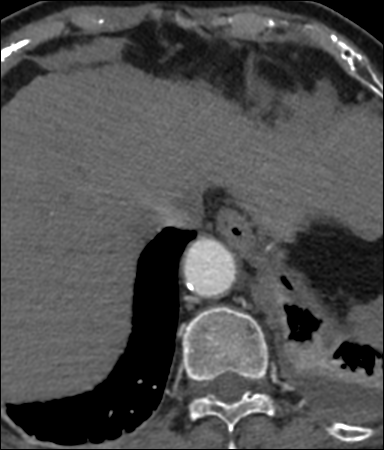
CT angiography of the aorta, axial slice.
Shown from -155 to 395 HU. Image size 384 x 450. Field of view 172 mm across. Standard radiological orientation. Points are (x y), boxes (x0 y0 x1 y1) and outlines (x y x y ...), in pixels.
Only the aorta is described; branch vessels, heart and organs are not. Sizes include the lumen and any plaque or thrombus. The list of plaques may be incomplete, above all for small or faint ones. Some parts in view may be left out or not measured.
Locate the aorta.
Outline (199 239 212 239 221 243 231 252 236 263 236 275 231 286 218 296 197 296 191 293 180 279 180 258 183 252).
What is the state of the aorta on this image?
Single lumen, without aneurysm or stenosis.
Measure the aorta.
26 x 26 mm.
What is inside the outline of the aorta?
Contrast-filled lumen: near 250 HU.